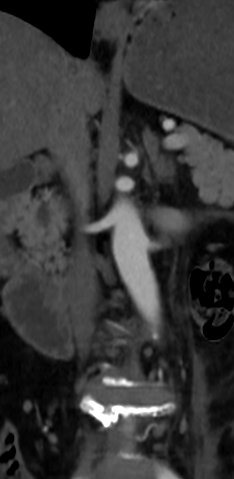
CT angiography of the abdomen, coronal view.
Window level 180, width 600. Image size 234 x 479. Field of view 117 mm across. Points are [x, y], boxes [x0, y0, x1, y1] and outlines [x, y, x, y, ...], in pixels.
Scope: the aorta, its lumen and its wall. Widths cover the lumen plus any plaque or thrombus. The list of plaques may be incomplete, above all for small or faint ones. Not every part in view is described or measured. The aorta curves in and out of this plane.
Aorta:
Abdominal aorta outline [121, 200, 126, 200, 135, 210, 148, 240, 146, 258, 152, 272, 158, 305, 153, 319, 148, 319, 136, 303, 115, 257, 114, 226, 109, 225, 110, 212]: single lumen, without aneurysm or stenosis, up to about 16 mm wide on this picture.
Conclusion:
No aneurysm, dissection or stenosis here.